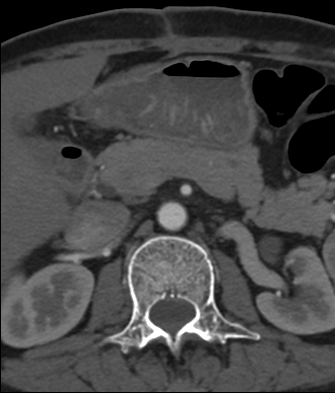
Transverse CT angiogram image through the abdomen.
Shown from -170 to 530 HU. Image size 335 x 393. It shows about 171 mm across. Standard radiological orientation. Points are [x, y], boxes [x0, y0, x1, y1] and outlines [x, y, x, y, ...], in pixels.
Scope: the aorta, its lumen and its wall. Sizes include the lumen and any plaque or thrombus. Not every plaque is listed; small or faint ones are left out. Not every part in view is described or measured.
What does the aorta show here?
Abdominal aorta: [160, 204, 184, 227]
- finding: single lumen, without aneurysm or stenosis
- size: measuring 13 by 12 mm
- contrast-filled lumen: about 280 HU